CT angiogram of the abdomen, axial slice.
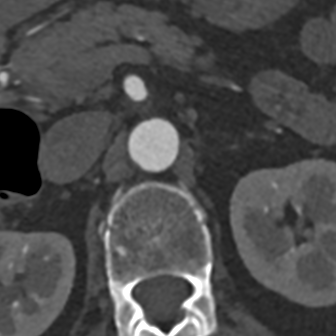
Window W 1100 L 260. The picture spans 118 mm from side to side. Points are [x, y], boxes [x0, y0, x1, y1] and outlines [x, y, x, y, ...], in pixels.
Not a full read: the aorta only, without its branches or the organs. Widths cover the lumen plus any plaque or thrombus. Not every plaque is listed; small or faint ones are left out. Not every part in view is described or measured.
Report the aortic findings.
Abdominal aorta outline [152, 119, 167, 123, 177, 136, 173, 160, 160, 169, 146, 169, 131, 154, 131, 134, 142, 123]: single lumen, without aneurysm or stenosis, diameter about 17 mm.